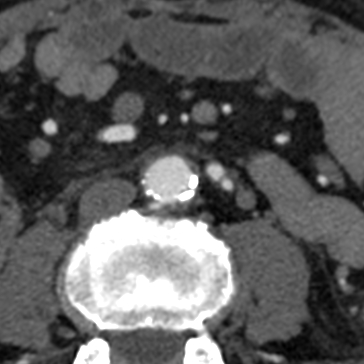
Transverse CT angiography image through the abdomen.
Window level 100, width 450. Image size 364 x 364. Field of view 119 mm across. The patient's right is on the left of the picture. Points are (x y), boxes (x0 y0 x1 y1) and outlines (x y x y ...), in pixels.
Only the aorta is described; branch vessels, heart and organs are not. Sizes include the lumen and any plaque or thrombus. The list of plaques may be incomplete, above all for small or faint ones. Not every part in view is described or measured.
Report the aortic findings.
Abdominal aorta: outline (159 159 176 161 195 178 195 194 190 199 153 199 146 192 144 174)
- finding: not aneurysmal, dissected or narrowed
- size: about 14 mm wide, cut at a slant
- patent lumen: (167 178)
- calcified plaque: (149 192), along the right posterior wall; (194 182), along the left wall